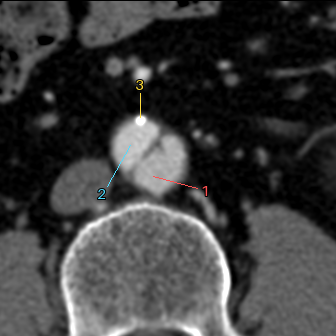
Transverse CT angiogram image through the abdomen.
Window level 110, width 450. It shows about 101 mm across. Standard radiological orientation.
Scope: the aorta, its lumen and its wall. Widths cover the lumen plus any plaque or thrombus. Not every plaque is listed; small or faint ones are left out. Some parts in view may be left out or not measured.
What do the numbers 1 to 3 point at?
1. False lumen of the abdominal aorta.
2. True lumen of the abdominal aorta.
3. Wall calcification in the abdominal aorta.
Dissection of the abdominal aorta. Aortic wall calcification.